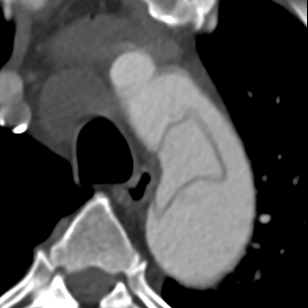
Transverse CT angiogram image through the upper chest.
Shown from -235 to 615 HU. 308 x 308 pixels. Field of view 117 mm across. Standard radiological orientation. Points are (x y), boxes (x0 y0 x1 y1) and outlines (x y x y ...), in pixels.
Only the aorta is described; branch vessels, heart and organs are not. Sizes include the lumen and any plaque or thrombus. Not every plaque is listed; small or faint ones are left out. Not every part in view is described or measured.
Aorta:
Aortic arch (111 62 252 285): dissection, with two lumens, seen along its length, about 38 mm in width. True lumen: outline (170 114 176 118 184 114 206 145 219 146 229 168 222 173 228 178 221 185 213 184 210 187 200 182 192 184 185 191 189 200 156 207 156 190 161 186 162 177 160 140). False lumen: (198 240), about 310 HU.
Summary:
Dissection of the aortic arch.